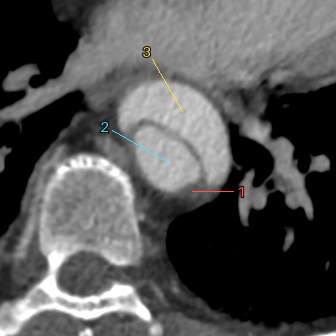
Transverse CT angiogram image through the chest.
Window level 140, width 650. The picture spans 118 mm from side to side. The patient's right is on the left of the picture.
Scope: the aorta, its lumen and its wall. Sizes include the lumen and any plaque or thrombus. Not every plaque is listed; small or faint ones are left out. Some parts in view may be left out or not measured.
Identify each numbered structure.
1. Non-calcified plaque or thrombus in the descending aorta.
2. True lumen of the descending aorta.
3. False lumen of the descending aorta.
Dissection of the descending aorta.